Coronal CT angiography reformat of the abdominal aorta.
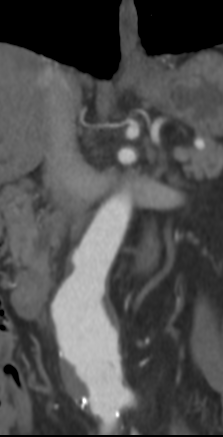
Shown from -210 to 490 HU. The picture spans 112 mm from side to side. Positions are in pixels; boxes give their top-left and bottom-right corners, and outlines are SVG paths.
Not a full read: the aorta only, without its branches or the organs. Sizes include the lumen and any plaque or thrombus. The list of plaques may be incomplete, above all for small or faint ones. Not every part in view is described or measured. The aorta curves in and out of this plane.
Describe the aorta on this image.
Abdominal aorta outline M114 196H126L130 202V210L122 237L106 275L104 278H69L72 276L68 273L70 255L79 247L101 207Z: not aneurysmal, dissected or narrowed, greatest width here about 18 mm. Non-calcified wall material: (x=71, y=269), about 60 HU.
Abdominal aorta outline M67 273L71 274L69 279H104L101 297L111 304L116 317V335L122 355L120 375L124 379L120 382L130 392L131 403L79 408L64 383L57 353L60 347L57 329L49 304Z: aneurysmal dilatation, greatest width here about 30 mm. Non-calcified wall material: outline M62 358L75 367V373L88 389L87 398L84 396L73 398L70 395L69 387L61 375Z; outline M103 299H106L114 310L118 325L116 328L105 313Z. Wall calcification: (x=84, y=400).